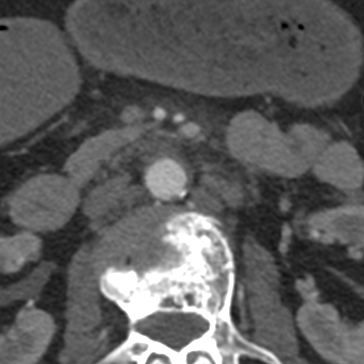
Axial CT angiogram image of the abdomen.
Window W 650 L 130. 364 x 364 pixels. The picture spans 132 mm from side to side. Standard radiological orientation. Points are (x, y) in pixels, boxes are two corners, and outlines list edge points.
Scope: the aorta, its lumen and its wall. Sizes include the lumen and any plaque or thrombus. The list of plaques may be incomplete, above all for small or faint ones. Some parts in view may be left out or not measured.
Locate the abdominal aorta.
(145, 152)-(190, 198).
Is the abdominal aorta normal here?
No aneurysm, dissection or stenosis.
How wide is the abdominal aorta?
About 17 mm across.
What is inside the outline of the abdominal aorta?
Contrast-filled lumen: outline (164, 160) (171, 160) (184, 173) (183, 190) (167, 198) (156, 196) (146, 184) (148, 170) (156, 162), about 250 HU. Non-calcified plaque or thrombus: outline (162, 152) (176, 152) (190, 166) (190, 173) (186, 175) (171, 159) (156, 161) (149, 168) (145, 166) (150, 158), on the anterior side.